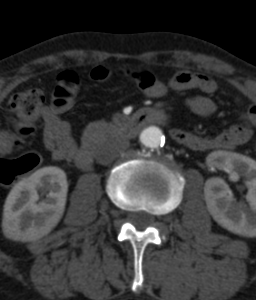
CT angiogram of the abdomen, axial slice.
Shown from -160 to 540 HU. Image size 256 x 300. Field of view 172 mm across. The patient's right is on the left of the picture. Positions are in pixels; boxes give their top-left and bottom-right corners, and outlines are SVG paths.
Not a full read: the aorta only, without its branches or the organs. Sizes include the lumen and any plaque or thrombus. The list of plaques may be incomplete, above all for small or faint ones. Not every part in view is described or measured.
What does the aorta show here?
Abdominal aorta outline M150 126L158 128L164 135V144L155 150L145 149L138 142L139 134Z: no aneurysm, dissection or stenosis, about 17 mm across. Contrast-filled lumen: (x=150, y=137). Calcified plaque: (x=162, y=139), on the left side.